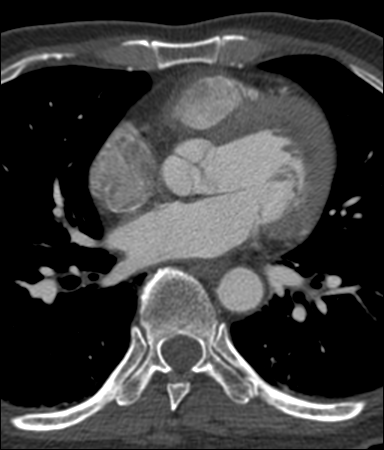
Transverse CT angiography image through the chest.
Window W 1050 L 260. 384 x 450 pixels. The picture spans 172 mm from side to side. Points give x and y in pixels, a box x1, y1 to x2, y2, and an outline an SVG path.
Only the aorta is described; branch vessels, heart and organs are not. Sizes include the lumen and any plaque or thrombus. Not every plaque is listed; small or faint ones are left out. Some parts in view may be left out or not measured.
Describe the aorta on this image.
Descending thoracic aorta: outline M235 269L249 270L261 283L260 299L247 309L228 308L219 297L222 279Z
- finding: not aneurysmal, dissected or narrowed
- size: 20 x 18 mm